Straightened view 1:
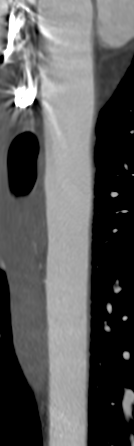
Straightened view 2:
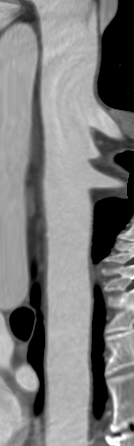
Straightened (curved planar) CT angiogram reformats of the aorta in two planes at right angles.
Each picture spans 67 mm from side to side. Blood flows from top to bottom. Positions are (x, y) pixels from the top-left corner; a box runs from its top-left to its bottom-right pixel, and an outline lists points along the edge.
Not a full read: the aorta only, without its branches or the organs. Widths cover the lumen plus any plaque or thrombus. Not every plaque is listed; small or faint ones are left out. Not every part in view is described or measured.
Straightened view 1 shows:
Aorta from the ascending part to the descending thoracic part outline (40, 0) (89, 0) (91, 7) (89, 40) (93, 108) (87, 148) (91, 194) (86, 228) (84, 445) (50, 445) (47, 133) (42, 117) (45, 113) (39, 74) (44, 62) (39, 58) (44, 52) (46, 35) (39, 30) (35, 11): normal, up to about 26 mm wide on this picture.
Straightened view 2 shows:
Aorta from the ascending part to the descending thoracic part outline (32, 0) (92, 2) (96, 38) (92, 96) (112, 120) (104, 131) (94, 126) (88, 131) (98, 154) (86, 161) (109, 186) (87, 190) (86, 445) (46, 445) (50, 234) (44, 192) (42, 19): unremarkable, greatest width here about 27 mm.
Summary:
Normal aorta here.